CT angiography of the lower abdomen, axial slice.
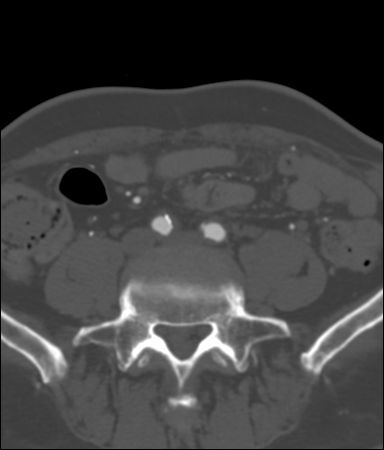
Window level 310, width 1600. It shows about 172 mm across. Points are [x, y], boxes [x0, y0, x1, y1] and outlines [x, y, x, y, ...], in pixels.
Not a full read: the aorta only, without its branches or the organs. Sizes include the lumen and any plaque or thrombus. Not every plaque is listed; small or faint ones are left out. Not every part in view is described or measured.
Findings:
Right iliac artery [152, 215, 173, 234]: no aneurysm, dissection or stenosis, short axis about 9 mm (oblique cut). Lumen: outline [158, 216, 162, 216, 171, 228, 167, 234, 160, 234, 152, 227, 152, 220], near 600 HU. Calcified plaque: [167, 218], along the left anterior wall.
Left iliac artery [203, 222, 224, 240]: not aneurysmal, dissected or narrowed, short axis about 8 mm (oblique cut).
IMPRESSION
No aneurysm, dissection or stenosis here. Atherosclerosis, with calcified plaque.